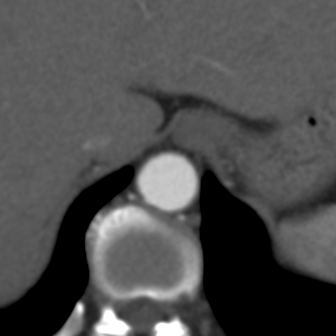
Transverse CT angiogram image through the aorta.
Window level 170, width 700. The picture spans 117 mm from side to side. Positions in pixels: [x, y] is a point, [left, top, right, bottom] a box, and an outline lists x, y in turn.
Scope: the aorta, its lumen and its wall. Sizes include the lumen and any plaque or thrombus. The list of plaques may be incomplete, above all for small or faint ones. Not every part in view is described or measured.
Aorta:
Aorta [139, 156, 195, 209]: not aneurysmal, dissected or narrowed, about 19 mm across.
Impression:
No aneurysm, dissection or stenosis here.